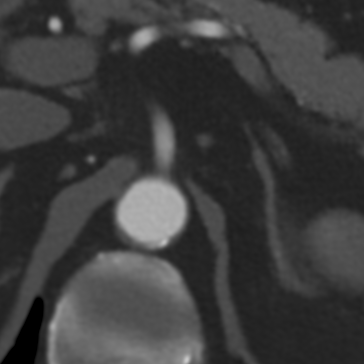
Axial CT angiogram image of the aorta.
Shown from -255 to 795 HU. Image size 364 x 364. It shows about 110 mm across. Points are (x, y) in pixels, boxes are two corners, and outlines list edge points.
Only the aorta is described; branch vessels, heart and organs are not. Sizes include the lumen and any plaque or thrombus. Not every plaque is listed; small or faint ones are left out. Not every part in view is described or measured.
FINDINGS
Aorta outline (141, 178) (162, 178) (185, 198) (185, 224) (167, 246) (132, 246) (116, 230) (116, 205): no aneurysm, dissection or stenosis, 23 x 21 mm.
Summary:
No aneurysm, dissection or stenosis here.